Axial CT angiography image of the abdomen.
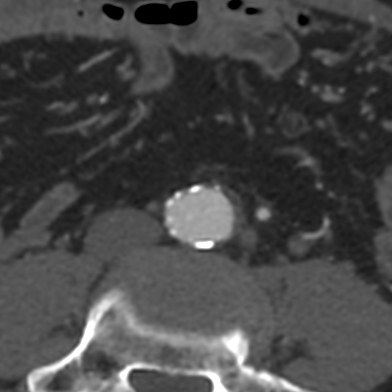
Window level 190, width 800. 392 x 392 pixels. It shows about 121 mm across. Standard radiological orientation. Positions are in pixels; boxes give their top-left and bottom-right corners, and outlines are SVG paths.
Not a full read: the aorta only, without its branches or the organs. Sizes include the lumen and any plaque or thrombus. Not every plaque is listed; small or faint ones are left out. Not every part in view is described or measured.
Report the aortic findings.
[{"segment": "abdominal aorta", "location": "outline M190 184H221L238 204L236 226L212 248H194L166 229V199L177 188Z", "finding": "not aneurysmal, dissected or narrowed", "size": "measuring 23 by 20 mm", "contrast-filled lumen": "outline M205 187L218 195L223 193L232 204V232L218 242L196 237L182 242L166 221V209L177 204L187 191L194 193Z", "calcified plaque": "(x=173, y=231), on the right posterior side; (x=194, y=189), along the right anterior wall; (x=207, y=244), along the posterior wall"}]